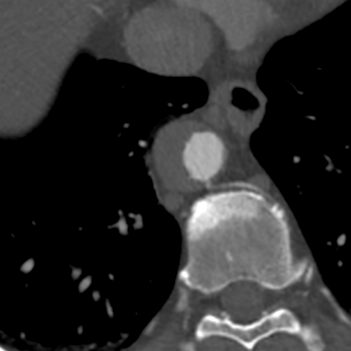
Axial CT angiography image of the chest.
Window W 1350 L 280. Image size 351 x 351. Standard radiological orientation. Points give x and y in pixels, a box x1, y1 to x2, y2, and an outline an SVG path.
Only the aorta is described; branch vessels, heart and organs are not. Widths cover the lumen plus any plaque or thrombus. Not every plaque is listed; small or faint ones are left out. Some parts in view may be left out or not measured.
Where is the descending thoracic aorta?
Outline M184 121L203 123L222 142V163L208 182L186 184L175 180L163 168L158 156L163 135L175 123Z.
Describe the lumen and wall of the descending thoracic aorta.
True lumen: outline M194 132H211L222 143V163L207 181L193 177L184 163L186 142L193 138Z, on the left side. False lumen: (x=172, y=149), along the right wall, near 50 HU.
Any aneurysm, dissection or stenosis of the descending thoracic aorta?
Dissection, with two lumens.